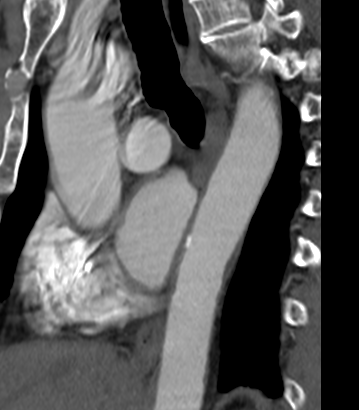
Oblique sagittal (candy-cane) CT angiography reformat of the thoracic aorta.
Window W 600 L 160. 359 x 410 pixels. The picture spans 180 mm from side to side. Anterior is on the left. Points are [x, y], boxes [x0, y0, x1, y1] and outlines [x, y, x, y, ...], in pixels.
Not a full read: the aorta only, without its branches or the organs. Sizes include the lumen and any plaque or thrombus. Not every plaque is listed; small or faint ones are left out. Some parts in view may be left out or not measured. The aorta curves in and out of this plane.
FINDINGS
Aorta from the ascending part to the arch outline [89, 38, 109, 41, 127, 59, 122, 89, 112, 101, 119, 195, 127, 196, 130, 206, 119, 213, 122, 217, 117, 222, 79, 222, 72, 215, 69, 201, 61, 194, 47, 132, 48, 98, 66, 51, 71, 43]: not aneurysmal, dissected or narrowed, greatest width here about 33 mm.
Aorta from the descending thoracic part to the diaphragm outline [255, 86, 259, 86, 272, 104, 278, 141, 269, 172, 236, 241, 241, 251, 232, 259, 227, 276, 221, 278, 215, 296, 199, 408, 154, 409, 169, 309, 177, 288, 185, 243, 231, 137, 242, 97]: not aneurysmal, dissected or narrowed, up to about 25 mm wide on this picture. Non-calcified plaque or thrombus: outline [236, 243, 240, 245, 239, 252, 232, 259, 233, 262, 229, 266, 227, 276, 223, 277, 226, 262]. Wall calcification: [189, 240].
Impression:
No aneurysm, dissection or stenosis here. Atherosclerosis, with calcified plaque and non-calcified plaque or thrombus.